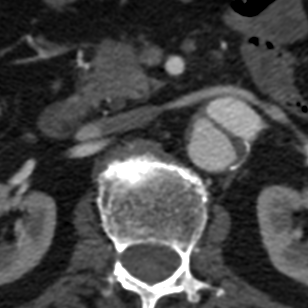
Axial CT angiography image of the aorta.
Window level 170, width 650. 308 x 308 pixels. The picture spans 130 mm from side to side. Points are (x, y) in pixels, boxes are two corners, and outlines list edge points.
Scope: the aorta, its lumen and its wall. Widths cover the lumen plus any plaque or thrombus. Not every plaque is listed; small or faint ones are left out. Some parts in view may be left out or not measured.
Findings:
Aorta (186, 98)-(255, 172): dissection, with two lumens, measuring 33 by 28 mm. True lumen: outline (220, 98) (241, 101) (254, 112) (254, 133) (251, 138) (246, 140) (241, 135) (236, 135) (209, 116) (207, 108) (210, 103), along the left anterior wall. False lumen: outline (204, 119) (227, 138) (235, 156) (222, 168) (210, 170) (201, 167) (193, 161) (189, 153) (196, 123), along the right posterior wall, about 240 HU. Non-calcified plaque or thrombus: (201, 114), along the right anterior wall; (238, 145), on the left posterior side.
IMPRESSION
Dissection of the aorta.